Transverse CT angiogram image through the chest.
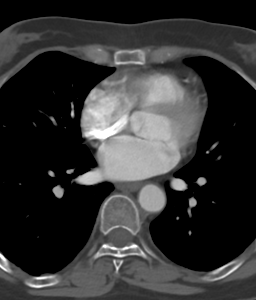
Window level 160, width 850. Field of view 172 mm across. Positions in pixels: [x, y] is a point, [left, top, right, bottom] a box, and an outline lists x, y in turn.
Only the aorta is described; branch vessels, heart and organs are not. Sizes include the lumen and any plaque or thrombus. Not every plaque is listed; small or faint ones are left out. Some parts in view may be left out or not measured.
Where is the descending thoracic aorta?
[139, 184, 165, 211].
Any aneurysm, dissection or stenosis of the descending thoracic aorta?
Not aneurysmal, dissected or narrowed.
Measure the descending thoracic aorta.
Measuring 19 by 18 mm.
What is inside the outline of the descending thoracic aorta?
Patent lumen: about 290 HU.